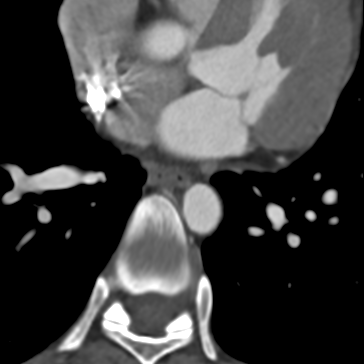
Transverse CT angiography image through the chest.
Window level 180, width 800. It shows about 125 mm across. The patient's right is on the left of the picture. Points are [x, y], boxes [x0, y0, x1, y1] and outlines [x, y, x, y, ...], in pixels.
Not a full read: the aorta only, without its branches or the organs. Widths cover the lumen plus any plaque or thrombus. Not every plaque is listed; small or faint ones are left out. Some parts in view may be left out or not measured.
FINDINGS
Descending thoracic aorta [184, 186, 218, 230]: single lumen, without aneurysm or stenosis, short axis about 12 mm (oblique cut).
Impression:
No aneurysm, dissection or stenosis here.